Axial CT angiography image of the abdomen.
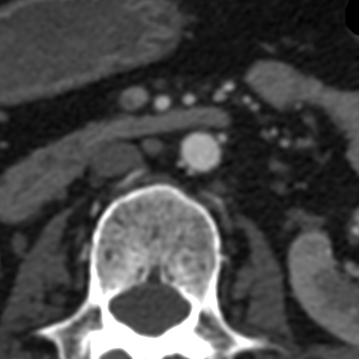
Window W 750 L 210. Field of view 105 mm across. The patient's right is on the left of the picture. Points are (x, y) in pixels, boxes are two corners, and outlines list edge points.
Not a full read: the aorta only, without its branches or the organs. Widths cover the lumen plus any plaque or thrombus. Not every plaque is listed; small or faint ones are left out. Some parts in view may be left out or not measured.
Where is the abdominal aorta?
(185, 136)-(214, 167).
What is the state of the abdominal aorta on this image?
Unremarkable.
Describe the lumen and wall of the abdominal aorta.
Contrast-filled lumen: near 320 HU.
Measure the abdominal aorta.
Diameter about 9 mm.